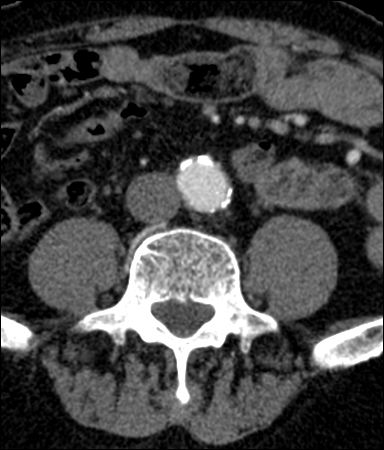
CT angiography of the abdomen, axial slice.
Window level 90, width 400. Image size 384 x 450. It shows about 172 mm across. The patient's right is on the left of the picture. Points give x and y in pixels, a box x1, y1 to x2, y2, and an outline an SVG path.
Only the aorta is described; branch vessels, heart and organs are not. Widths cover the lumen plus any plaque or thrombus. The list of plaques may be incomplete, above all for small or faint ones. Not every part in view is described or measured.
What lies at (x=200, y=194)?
Contrast-filled lumen of the abdominal aorta.
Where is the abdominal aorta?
Outline M197 156H207L217 164L230 189L228 203L215 212L195 209L177 186L180 165L186 159Z.
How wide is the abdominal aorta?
About 21 mm wide, cut at a slant.
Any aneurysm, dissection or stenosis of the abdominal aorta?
No dissection or stenosis seen; the true width is hard to judge on this cut.
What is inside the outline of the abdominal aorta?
Contrast-filled lumen: (x=200, y=194). Wall calcification: (x=184, y=165), along the right anterior wall; (x=202, y=158), along the anterior wall; (x=224, y=204), on the left posterior side.